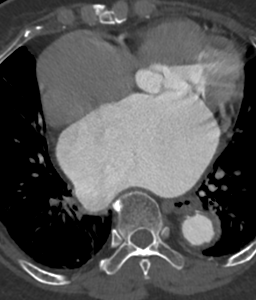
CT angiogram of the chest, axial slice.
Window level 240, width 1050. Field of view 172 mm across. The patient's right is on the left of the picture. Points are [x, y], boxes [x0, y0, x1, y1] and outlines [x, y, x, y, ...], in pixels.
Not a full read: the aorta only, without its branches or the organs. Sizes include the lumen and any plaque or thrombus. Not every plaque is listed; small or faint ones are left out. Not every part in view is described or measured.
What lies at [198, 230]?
Contrast-filled lumen of the descending thoracic aorta.
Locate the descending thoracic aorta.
[182, 211, 215, 247].
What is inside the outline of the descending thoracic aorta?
Contrast-filled lumen: outline [202, 215, 211, 222, 213, 235, 208, 241, 194, 244, 189, 242, 184, 236, 182, 225, 185, 219, 189, 219, 191, 216, 196, 218], about 460 HU.
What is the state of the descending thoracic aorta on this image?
Single lumen, without aneurysm or stenosis.
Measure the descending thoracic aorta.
Diameter about 23 mm.